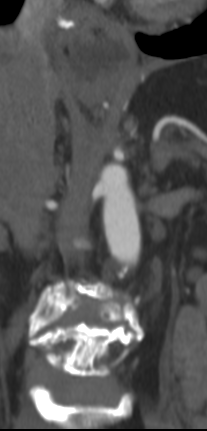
CT angiogram of the abdomen, coronal view.
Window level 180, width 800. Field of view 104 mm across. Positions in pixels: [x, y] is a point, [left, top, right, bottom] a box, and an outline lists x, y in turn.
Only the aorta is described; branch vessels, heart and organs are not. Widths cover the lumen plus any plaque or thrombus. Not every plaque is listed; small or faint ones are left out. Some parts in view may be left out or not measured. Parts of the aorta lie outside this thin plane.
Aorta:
Abdominal aorta outline [107, 166, 121, 166, 124, 169, 126, 184, 133, 198, 139, 231, 139, 249, 134, 261, 135, 267, 132, 270, 116, 268, 116, 263, 126, 261, 113, 255, 106, 237, 103, 218, 105, 198, 97, 192, 96, 186]: no aneurysm, dissection or stenosis, only partly in this plane. Non-calcified plaque or thrombus: [119, 266]; [131, 266].
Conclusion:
No aneurysm, dissection or stenosis here. Atherosclerosis, with non-calcified plaque or thrombus.